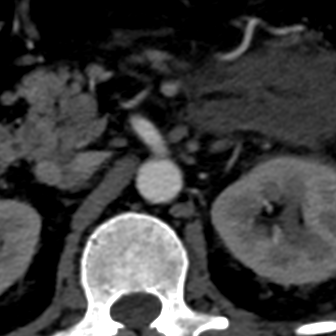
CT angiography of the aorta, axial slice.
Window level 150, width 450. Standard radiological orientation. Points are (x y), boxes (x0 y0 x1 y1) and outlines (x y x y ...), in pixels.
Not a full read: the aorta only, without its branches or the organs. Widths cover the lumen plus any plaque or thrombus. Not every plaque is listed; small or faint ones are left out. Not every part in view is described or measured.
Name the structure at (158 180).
Lumen of the aorta.
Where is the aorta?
Outline (149 162 169 162 177 170 179 188 167 200 153 200 138 187 140 169).
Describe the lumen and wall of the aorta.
Lumen: about 220 HU.
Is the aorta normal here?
Not aneurysmal, dissected or narrowed.